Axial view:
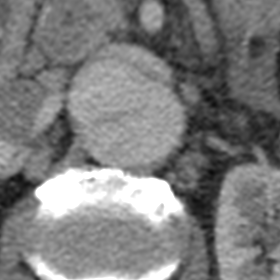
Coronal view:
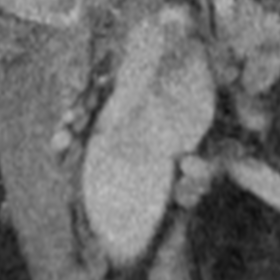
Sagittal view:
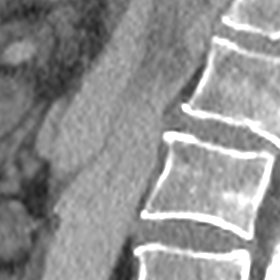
CT angiogram close-ups of the aorta: axial, coronal and sagittal.
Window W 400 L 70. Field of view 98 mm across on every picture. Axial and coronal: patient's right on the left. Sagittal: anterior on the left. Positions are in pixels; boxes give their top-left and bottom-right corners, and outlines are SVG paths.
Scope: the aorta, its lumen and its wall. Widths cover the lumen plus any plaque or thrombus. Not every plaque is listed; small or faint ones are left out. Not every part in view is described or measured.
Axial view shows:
Aorta x1=61 y1=60 x2=183 y2=168: dissected, with a true and a false lumen, short axis about 35 mm (oblique cut). True lumen: outline M103 60L127 63L140 76L165 87V91L148 99H126L115 109L81 122L71 114L69 94L76 93L73 91L74 80L92 64Z, along the right anterior wall, about 130 HU. False lumen: (x=150, y=137), along the left posterior wall, about 120 HU.
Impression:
Dissection of the aorta.